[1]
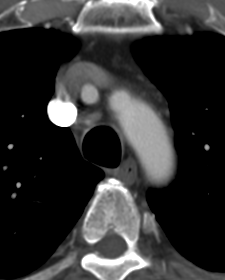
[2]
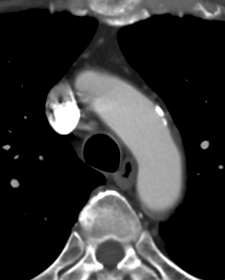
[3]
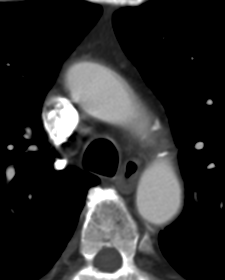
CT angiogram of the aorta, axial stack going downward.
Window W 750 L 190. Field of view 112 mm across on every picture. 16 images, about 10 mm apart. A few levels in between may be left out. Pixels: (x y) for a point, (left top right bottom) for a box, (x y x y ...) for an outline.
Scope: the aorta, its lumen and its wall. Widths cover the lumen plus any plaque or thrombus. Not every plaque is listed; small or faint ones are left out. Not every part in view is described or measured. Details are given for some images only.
Image 1. Aortic arch outline (119 90 124 90 132 98 146 104 156 114 165 129 171 148 171 166 167 177 161 181 152 179 148 175 139 155 125 136 116 112 110 106 112 96): not aneurysmal, dissected or narrowed, seen along its length, about 18 mm in width.
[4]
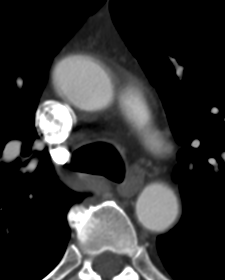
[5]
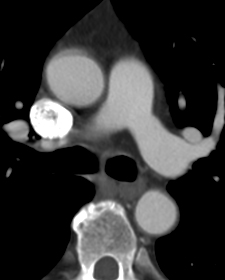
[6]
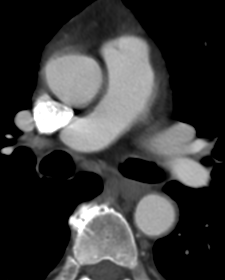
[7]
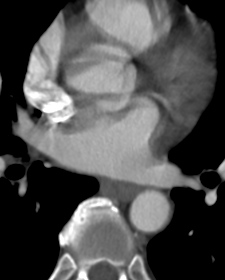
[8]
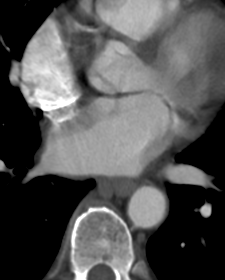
Image 7. Descending thoracic aorta outline (145 190 165 192 174 205 171 220 151 232 137 229 131 221 132 203 136 196): not aneurysmal, dissected or narrowed, measuring 23 by 21 mm. Non-calcified wall material: (172 209), along the left wall.
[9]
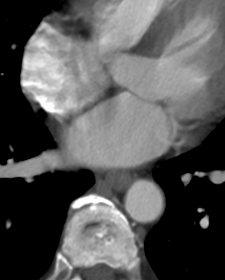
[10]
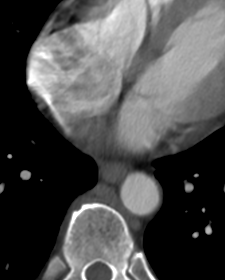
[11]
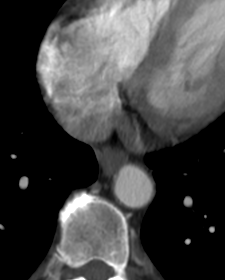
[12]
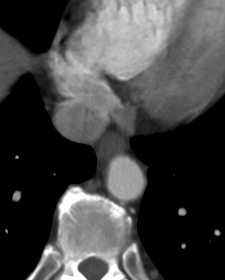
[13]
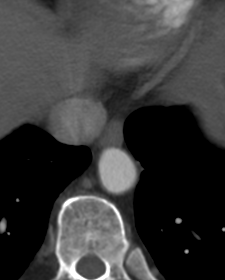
Image 12. Descending thoracic aorta outline (117 156 127 156 142 173 143 187 134 198 120 199 109 190 109 166): no aneurysm, dissection or stenosis, measuring 22 by 18 mm.
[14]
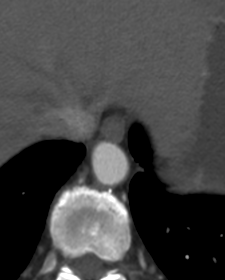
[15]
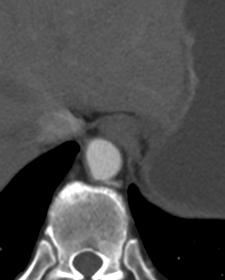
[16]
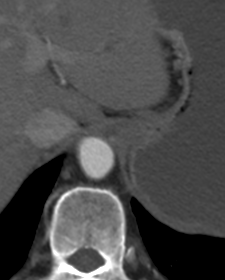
Image 15. Aorta outline (94 139 109 141 120 155 119 168 106 181 96 179 88 165 86 150): no aneurysm, dissection or stenosis, about 17 mm wide, cut at a slant.
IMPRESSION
No aneurysm, dissection or stenosis on these images. Atherosclerosis, with calcified plaque and non-calcified plaque or thrombus.